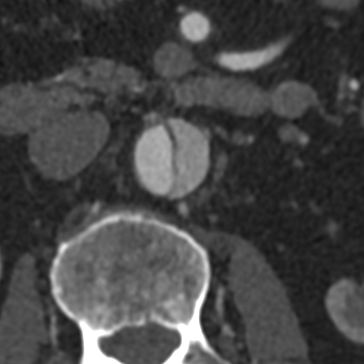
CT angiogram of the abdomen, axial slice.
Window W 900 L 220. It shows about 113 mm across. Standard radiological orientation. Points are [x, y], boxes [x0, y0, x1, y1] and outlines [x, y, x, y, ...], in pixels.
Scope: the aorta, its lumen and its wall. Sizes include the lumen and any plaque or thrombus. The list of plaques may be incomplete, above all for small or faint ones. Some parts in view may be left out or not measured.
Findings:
Abdominal aorta [134, 119, 206, 196]: dissected, with a true and a false lumen, about 23 mm across. True lumen: outline [160, 125, 172, 144, 168, 170, 175, 184, 165, 194, 152, 192, 141, 181, 134, 161, 138, 140, 150, 128], on the right side. False lumen: outline [174, 119, 195, 128, 206, 141, 202, 179, 180, 196, 173, 193, 179, 169, 175, 165, 179, 143, 171, 124], on the left side, about 240 HU.
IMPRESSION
Dissection of the abdominal aorta.